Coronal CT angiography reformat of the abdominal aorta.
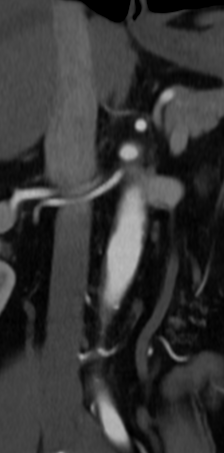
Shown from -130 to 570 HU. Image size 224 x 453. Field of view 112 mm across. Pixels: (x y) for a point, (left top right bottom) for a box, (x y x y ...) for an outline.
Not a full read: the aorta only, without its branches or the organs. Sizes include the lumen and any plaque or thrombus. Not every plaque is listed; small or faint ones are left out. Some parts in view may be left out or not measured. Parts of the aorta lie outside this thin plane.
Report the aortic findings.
Abdominal aorta (98 189 149 303): single lumen, without aneurysm or stenosis, up to about 18 mm wide on this picture. Contrast-filled lumen: (124 252), near 350 HU. Non-calcified wall material: (103 279); (115 220); (146 225).